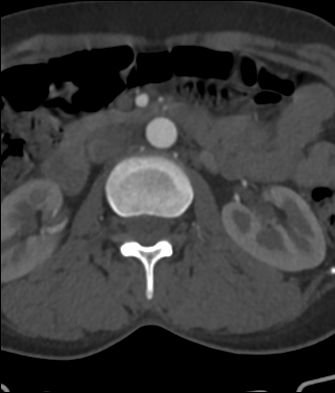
Transverse CT angiography image through the abdomen.
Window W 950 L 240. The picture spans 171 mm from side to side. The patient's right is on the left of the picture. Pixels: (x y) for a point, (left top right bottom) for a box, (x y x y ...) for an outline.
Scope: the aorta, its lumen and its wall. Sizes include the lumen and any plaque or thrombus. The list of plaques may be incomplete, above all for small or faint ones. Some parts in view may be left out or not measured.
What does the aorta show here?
[{"segment": "abdominal aorta", "location": "(147 118 176 147)", "finding": "unremarkable", "size": "measuring 16 by 15 mm"}]